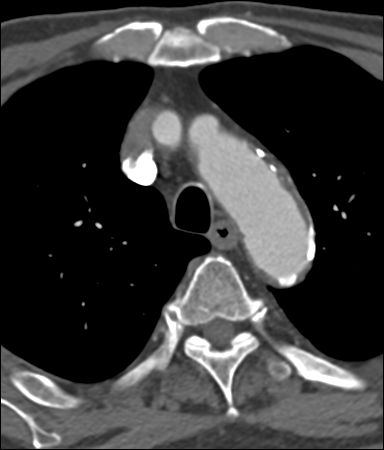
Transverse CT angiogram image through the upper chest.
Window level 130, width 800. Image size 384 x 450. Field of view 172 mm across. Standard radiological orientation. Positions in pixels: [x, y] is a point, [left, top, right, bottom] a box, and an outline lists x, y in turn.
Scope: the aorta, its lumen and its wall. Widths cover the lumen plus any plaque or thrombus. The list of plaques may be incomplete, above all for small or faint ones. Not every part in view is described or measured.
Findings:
Aortic arch outline [209, 129, 216, 129, 236, 140, 254, 140, 262, 143, 272, 153, 278, 167, 290, 179, 303, 199, 315, 226, 315, 263, 312, 271, 302, 281, 290, 285, 275, 284, 267, 281, 252, 264, 239, 224, 200, 172, 200, 151, 195, 144, 195, 138]: single lumen, without aneurysm or stenosis, seen along its length, about 31 mm in width. Contrast-filled lumen: outline [210, 129, 239, 141, 252, 153, 254, 161, 260, 158, 266, 170, 275, 174, 279, 186, 291, 196, 305, 225, 305, 264, 301, 270, 273, 276, 257, 265, 239, 224, 200, 172, 200, 151, 195, 138]. Non-calcified plaque or thrombus: [289, 187]; [300, 204]; [308, 269]. Calcified plaque: [260, 152]; [292, 279]; [310, 255].
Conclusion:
No aneurysm, dissection or stenosis here. Atherosclerosis, with calcified plaque and non-calcified plaque or thrombus.